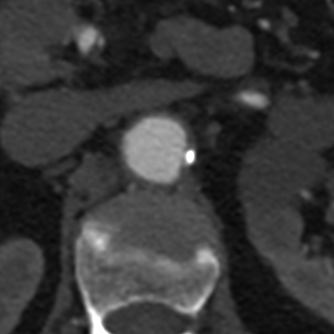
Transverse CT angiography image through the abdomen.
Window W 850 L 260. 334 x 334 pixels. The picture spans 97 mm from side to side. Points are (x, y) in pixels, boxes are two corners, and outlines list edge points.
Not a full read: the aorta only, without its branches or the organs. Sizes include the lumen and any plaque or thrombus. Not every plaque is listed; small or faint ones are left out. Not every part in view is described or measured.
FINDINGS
Abdominal aorta (120, 115)-(195, 183): not aneurysmal, dissected or narrowed, 23 x 20 mm. Calcified plaque: (190, 156), along the left wall.
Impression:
No aneurysm, dissection or stenosis here. Atherosclerosis, with aortic wall calcification.